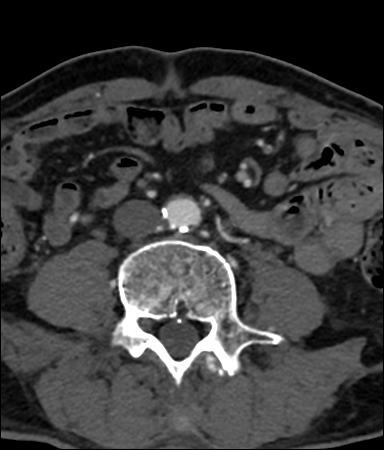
Axial CT angiogram image of the abdomen.
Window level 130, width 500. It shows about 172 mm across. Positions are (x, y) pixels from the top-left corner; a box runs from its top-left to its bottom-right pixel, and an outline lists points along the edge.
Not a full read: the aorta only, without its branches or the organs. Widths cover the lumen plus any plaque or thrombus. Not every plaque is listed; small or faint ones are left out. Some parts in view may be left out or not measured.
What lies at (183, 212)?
Contrast-filled lumen of the abdominal aorta.
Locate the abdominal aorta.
Outline (174, 197) (190, 197) (200, 207) (198, 223) (186, 233) (173, 230) (162, 216) (165, 204).
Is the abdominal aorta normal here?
No aneurysm, dissection or stenosis.
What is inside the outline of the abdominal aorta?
Contrast-filled lumen: outline (179, 198) (191, 200) (200, 210) (197, 224) (177, 225) (168, 221) (167, 205). Calcified plaque: (164, 212), along the right wall; (184, 229), along the posterior wall.
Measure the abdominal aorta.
Measuring 17 by 16 mm.